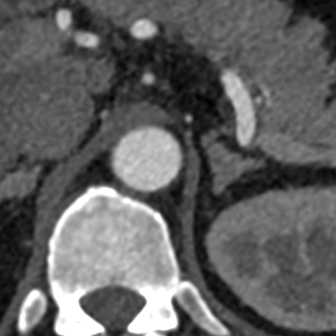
Axial CT angiogram image of the aorta.
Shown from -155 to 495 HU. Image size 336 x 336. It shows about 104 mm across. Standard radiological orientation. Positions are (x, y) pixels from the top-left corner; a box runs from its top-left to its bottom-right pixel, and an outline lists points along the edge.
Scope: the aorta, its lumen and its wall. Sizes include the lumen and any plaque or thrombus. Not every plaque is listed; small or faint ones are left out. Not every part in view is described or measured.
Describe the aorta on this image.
[{"segment": "aorta", "location": "outline (137, 129) (161, 129) (179, 149) (177, 172) (152, 191) (126, 184) (113, 167) (115, 149)", "finding": "no aneurysm, dissection or stenosis", "size": "diameter about 20 mm"}]